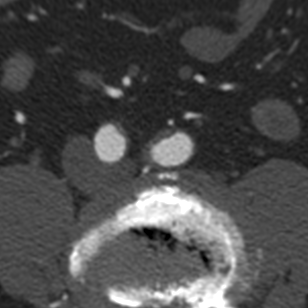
Transverse CT angiogram image through the lower abdomen.
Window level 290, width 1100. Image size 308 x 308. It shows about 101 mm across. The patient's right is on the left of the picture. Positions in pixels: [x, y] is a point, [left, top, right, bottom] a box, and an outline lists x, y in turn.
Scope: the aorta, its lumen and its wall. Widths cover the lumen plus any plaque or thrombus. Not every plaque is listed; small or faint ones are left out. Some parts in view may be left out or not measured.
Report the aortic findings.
[{"segment": "right iliac artery", "location": "[109, 144]", "finding": "no dissection or stenosis seen"},
{"segment": "left iliac artery", "location": "[166, 152]", "finding": "no dissection or stenosis seen"}]